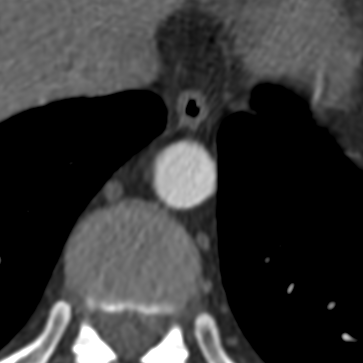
CT angiogram of the chest, axial slice.
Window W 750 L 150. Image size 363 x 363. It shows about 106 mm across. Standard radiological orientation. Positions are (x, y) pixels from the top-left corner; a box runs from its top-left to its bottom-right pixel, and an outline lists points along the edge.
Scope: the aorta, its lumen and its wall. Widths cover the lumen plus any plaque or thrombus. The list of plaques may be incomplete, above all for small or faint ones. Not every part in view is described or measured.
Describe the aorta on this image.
Descending aorta: (156, 143)-(215, 197)
- finding: normal
- size: about 17 mm across